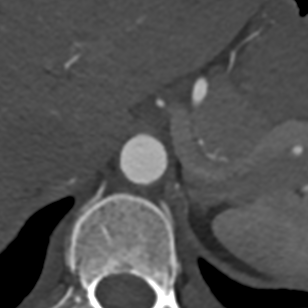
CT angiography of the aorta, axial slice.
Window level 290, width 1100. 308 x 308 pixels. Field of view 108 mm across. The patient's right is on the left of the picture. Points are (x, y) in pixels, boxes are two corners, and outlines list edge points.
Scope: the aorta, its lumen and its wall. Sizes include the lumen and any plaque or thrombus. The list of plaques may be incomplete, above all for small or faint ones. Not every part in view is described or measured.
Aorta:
Aorta (122, 136)-(165, 181): single lumen, without aneurysm or stenosis, 16 x 15 mm. Patent lumen: about 460 HU.
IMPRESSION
No aneurysm, dissection or stenosis here.